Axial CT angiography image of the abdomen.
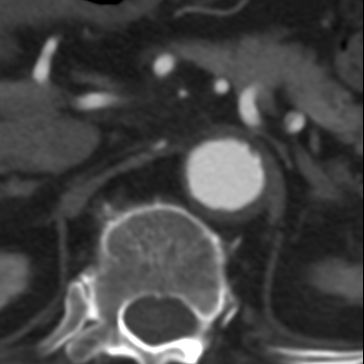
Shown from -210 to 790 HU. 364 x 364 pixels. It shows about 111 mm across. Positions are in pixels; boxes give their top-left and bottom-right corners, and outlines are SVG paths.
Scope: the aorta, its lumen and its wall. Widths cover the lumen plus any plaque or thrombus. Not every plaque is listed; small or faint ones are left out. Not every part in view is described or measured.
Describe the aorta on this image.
Abdominal aorta: x1=188 y1=140 x2=268 y2=220
- finding: no aneurysm, dissection or stenosis
- size: diameter about 25 mm
- lumen: outline M219 140L245 144L252 155L260 158L262 186L252 200L237 209L209 207L190 190V156L206 142Z, near 530 HU
- non-calcified plaque or thrombus: outline M265 185L268 191L262 204L239 220H217L198 206L204 203L208 208L237 210L253 201Z, along the posterior wall